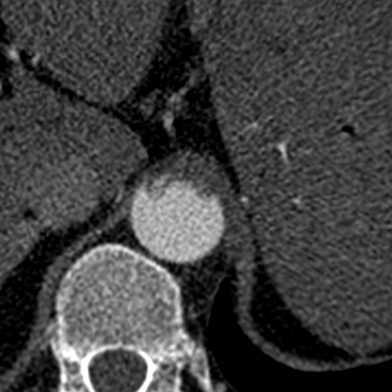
Transverse CT angiography image through the aorta.
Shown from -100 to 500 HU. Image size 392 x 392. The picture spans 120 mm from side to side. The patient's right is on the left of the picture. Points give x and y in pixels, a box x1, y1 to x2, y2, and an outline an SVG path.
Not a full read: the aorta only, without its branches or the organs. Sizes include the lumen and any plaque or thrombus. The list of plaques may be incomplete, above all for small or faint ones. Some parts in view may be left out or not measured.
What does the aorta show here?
Aorta x1=130 y1=178 x2=223 y2=261: dissection, measuring 30 by 25 mm. True lumen: (x=158, y=189), on the right anterior side. False lumen: (x=165, y=228), nearly circumferential, about 300 HU.